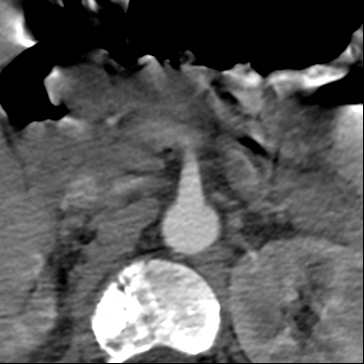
CT angiography of the aorta, axial slice.
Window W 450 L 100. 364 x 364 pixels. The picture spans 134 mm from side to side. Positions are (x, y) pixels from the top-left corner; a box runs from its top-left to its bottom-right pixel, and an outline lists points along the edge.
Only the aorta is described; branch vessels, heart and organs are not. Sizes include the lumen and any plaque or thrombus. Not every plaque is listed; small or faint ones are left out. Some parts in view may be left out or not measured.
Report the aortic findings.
Aorta: outline (179, 201) (203, 202) (216, 215) (216, 237) (198, 252) (175, 250) (162, 231) (166, 214)
- finding: no aneurysm, dissection or stenosis
- size: measuring 21 by 19 mm